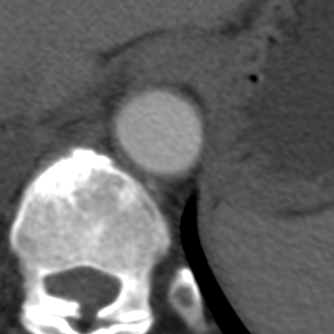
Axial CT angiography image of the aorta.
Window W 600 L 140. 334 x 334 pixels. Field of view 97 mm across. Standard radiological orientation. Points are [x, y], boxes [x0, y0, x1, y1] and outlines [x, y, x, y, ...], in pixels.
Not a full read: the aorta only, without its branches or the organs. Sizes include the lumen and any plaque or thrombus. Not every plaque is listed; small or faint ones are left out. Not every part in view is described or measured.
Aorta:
Aorta outline [146, 91, 167, 91, 181, 98, 193, 108, 200, 122, 200, 149, 183, 171, 146, 171, 127, 154, 116, 136, 120, 111]: not aneurysmal, dissected or narrowed, measuring 26 by 23 mm. Contrast-filled lumen: about 200 HU.
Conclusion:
No aneurysm, dissection or stenosis here.